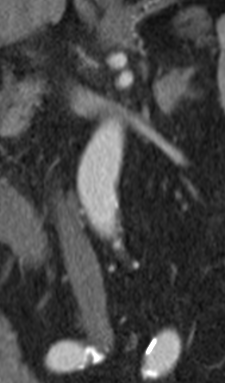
Coronal CT angiography reformat of the abdominal aorta.
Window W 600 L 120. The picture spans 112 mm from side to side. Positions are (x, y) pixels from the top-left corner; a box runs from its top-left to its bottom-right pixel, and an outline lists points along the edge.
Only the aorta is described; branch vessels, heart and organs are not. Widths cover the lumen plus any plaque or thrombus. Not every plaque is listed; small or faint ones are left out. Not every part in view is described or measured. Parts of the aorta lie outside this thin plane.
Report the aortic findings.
Abdominal aorta (77, 120)-(121, 236): no aneurysm, dissection or stenosis, greatest width here about 19 mm.